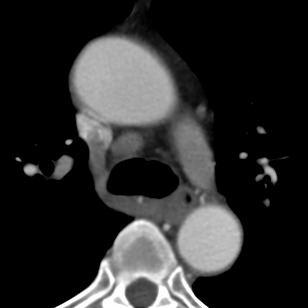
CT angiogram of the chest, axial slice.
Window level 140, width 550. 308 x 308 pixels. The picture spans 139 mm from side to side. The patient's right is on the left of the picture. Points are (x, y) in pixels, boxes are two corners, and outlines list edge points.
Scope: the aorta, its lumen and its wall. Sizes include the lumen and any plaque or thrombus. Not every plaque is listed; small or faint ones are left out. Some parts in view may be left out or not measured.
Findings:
Ascending aorta outline (107, 38) (124, 39) (143, 48) (166, 72) (172, 87) (172, 104) (157, 119) (130, 123) (101, 120) (89, 108) (76, 80) (76, 65) (91, 44): borderline in width, below aneurysm size; no dissection or stenosis, short axis about 36 mm (oblique cut).
Descending thoracic aorta outline (203, 206) (219, 206) (224, 209) (236, 221) (239, 229) (239, 248) (234, 258) (226, 269) (215, 274) (206, 274) (190, 268) (179, 250) (179, 232) (183, 223) (196, 209): no aneurysm, dissection or stenosis, diameter about 29 mm.
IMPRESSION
Borderline calibre of the ascending aorta.